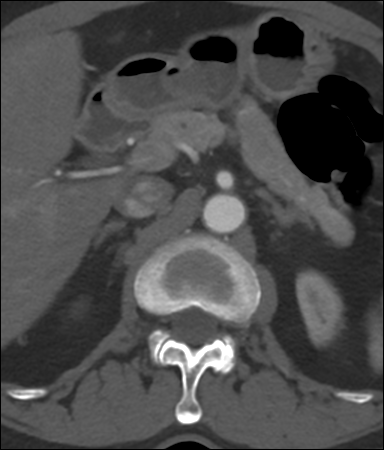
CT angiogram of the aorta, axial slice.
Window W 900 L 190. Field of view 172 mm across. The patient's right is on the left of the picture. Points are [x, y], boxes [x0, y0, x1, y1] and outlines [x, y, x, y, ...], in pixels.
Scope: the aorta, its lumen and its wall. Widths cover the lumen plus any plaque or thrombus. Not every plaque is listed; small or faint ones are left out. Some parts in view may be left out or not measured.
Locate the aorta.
Outline [218, 195, 236, 198, 242, 204, 242, 221, 233, 230, 213, 230, 206, 223, 206, 205].
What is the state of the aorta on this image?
Single lumen, without aneurysm or stenosis.
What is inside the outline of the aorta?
Contrast-filled lumen: about 340 HU.
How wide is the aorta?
Diameter about 17 mm.